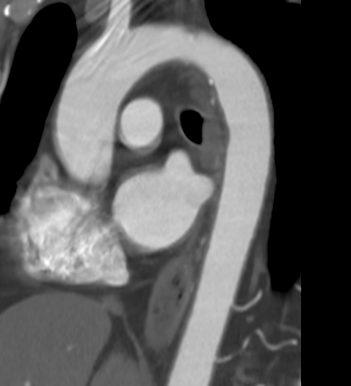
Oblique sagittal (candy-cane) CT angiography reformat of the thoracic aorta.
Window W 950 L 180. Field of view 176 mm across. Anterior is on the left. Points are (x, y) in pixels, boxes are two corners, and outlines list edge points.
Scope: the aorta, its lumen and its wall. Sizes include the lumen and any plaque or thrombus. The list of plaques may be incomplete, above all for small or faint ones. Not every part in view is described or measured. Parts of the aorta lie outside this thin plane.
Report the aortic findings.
[{"segment": "aorta from the ascending part to the diaphragm", "location": "outline (109, 22) (128, 30) (176, 27) (212, 37) (243, 57) (262, 88) (269, 126) (262, 198) (206, 385) (169, 385) (216, 224) (230, 127) (220, 97) (209, 94) (216, 86) (210, 75) (196, 61) (174, 56) (149, 66) (118, 102) (104, 173) (72, 173) (58, 154) (59, 105) (72, 71)", "finding": "no aneurysm, dissection or stenosis", "size": "up to about 28 mm wide on this picture", "non-calcified plaque or thrombus": "(214, 92)"}]